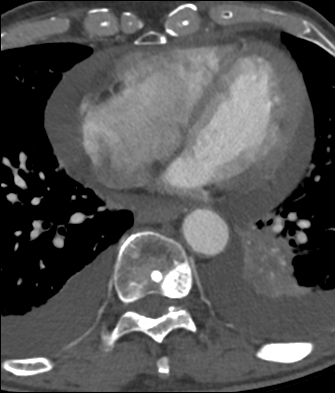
Transverse CT angiogram image through the chest.
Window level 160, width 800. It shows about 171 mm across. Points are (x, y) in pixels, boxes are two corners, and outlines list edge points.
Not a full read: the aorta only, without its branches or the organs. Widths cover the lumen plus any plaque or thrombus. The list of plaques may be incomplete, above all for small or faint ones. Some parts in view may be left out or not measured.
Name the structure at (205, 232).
Patent lumen of the descending aorta.
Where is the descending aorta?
Outline (196, 210) (210, 211) (218, 216) (226, 226) (226, 241) (223, 247) (214, 253) (197, 251) (186, 239) (183, 224).
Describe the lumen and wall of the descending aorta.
Patent lumen: near 300 HU.
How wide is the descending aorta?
Measuring 24 by 21 mm.
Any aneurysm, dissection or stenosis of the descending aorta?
Not aneurysmal, dissected or narrowed.